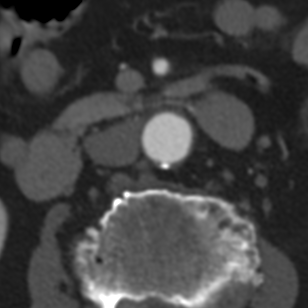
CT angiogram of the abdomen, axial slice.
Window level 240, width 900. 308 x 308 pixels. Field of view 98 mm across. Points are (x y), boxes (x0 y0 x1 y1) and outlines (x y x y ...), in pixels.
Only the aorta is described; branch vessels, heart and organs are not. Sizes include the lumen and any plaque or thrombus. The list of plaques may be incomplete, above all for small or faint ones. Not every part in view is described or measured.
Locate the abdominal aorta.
Outline (160 112 178 114 194 130 194 151 179 166 162 168 153 164 142 150 142 130 147 121).
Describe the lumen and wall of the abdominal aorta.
Patent lumen: near 430 HU. Calcified plaque: (165 165), on the posterior side.
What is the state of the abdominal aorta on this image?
No aneurysm, dissection or stenosis.
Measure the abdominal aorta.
Measuring 18 by 17 mm.